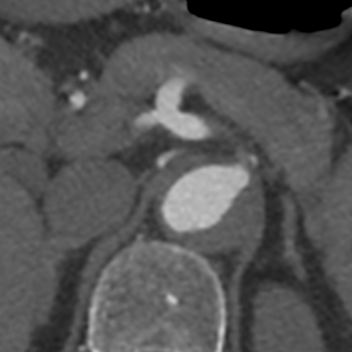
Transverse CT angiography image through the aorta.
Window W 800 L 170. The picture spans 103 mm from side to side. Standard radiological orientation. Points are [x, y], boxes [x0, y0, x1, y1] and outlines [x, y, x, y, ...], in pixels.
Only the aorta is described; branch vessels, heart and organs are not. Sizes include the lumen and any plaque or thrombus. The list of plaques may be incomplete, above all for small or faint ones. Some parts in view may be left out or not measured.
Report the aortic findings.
Aorta [162, 163, 253, 248]: dissected, with a true and a false lumen, measuring 27 by 24 mm. True lumen: [199, 198], along the right anterior wall. False lumen: outline [244, 185, 253, 199, 253, 217, 234, 243, 204, 248, 183, 234, 184, 230, 216, 223], on the left posterior side, about 60 HU.